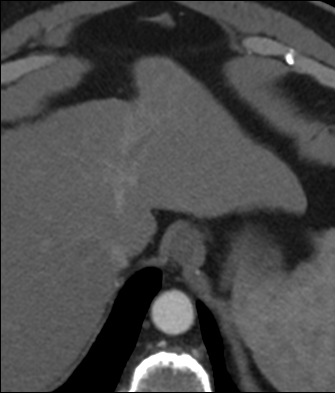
CT angiogram of the aorta, axial slice.
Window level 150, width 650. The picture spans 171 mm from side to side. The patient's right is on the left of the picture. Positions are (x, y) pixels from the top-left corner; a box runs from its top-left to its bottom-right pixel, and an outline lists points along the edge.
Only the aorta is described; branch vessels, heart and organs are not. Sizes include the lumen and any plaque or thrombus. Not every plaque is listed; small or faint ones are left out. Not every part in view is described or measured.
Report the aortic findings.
Aorta (155, 293)-(190, 332): normal, measuring 20 by 18 mm.